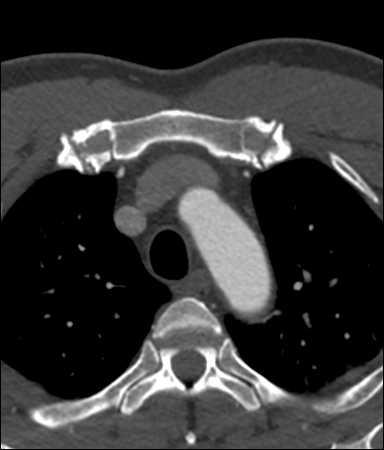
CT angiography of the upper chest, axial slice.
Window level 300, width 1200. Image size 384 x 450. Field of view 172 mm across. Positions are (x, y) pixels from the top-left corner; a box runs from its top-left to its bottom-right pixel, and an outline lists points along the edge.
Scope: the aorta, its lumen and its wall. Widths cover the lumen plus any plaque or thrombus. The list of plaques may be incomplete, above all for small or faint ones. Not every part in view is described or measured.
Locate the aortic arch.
Outline (194, 186) (212, 189) (246, 223) (263, 249) (270, 289) (266, 305) (260, 311) (245, 314) (230, 305) (215, 283) (191, 232) (180, 218) (180, 198).
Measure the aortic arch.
Seen along its length, about 25 mm in width.
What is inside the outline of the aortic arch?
Contrast-filled lumen: about 560 HU.
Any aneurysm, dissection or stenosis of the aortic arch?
Normal.